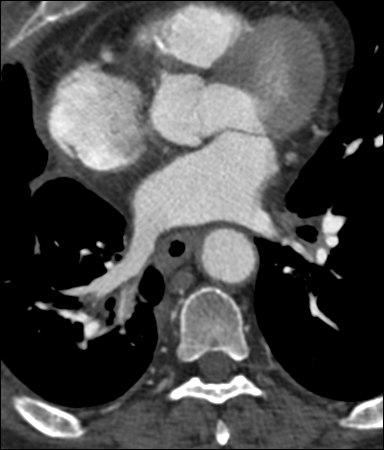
Axial CT angiogram image of the chest.
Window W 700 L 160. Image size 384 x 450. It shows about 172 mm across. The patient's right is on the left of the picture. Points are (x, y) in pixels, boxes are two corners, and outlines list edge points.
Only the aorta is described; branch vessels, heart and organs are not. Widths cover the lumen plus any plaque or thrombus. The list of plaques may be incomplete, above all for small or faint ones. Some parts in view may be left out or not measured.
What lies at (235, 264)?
Contrast-filled lumen of the descending aorta.
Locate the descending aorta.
(204, 231)-(252, 281).
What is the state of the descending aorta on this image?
No aneurysm, dissection or stenosis.
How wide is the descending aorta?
Measuring 24 by 21 mm.
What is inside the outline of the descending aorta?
Contrast-filled lumen: near 320 HU.